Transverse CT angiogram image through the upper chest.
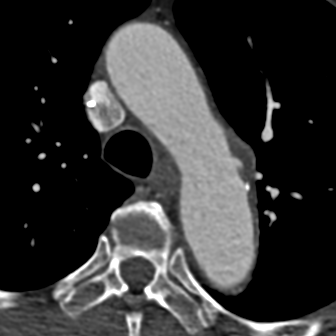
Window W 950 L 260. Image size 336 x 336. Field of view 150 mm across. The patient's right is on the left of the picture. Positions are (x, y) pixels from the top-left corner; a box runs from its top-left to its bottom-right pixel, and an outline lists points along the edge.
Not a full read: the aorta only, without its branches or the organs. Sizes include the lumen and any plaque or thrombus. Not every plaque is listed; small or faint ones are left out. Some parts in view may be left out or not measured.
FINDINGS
Aortic arch outline (133, 23) (158, 26) (172, 37) (187, 58) (200, 88) (217, 109) (226, 132) (233, 136) (253, 159) (253, 258) (244, 277) (228, 287) (218, 285) (207, 276) (186, 238) (180, 213) (182, 172) (173, 154) (126, 105) (108, 73) (108, 45) (122, 28): single lumen, without aneurysm or stenosis, cut lengthwise, about 34 mm wide. Lumen: about 390 HU. Non-calcified plaque or thrombus: (215, 114); outline (225, 134) (233, 136) (245, 149) (251, 167) (251, 180) (240, 178) (237, 168) (241, 167) (242, 163) (231, 155). Wall calcification: (247, 187).
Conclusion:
No aneurysm, dissection or stenosis here. Atherosclerosis, with calcified and non-calcified wall material.